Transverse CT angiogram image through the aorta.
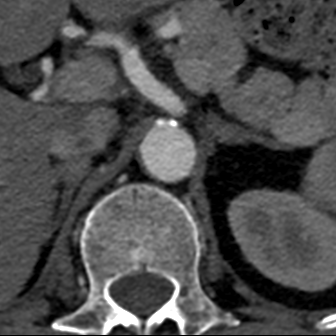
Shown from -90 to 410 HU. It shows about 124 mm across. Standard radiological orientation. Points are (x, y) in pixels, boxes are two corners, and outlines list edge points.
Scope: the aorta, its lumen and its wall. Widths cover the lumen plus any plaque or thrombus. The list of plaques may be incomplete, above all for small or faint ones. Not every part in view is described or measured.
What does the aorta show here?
Aorta outline (156, 121) (173, 121) (191, 146) (189, 168) (175, 179) (149, 176) (140, 167) (140, 142) (143, 134): single lumen, without aneurysm or stenosis, 22 x 19 mm. Contrast-filled lumen: about 240 HU. Calcified plaque: (159, 122), along the anterior wall.